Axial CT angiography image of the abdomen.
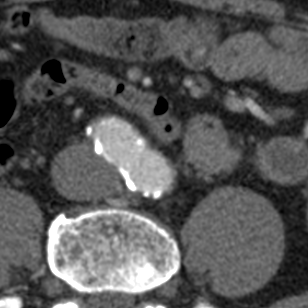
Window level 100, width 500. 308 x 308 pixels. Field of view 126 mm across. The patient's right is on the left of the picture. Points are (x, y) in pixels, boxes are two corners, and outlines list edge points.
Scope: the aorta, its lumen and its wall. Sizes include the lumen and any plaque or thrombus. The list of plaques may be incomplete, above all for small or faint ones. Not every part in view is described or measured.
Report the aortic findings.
Abdominal aorta outline (108, 120) (127, 121) (145, 141) (145, 146) (165, 159) (171, 170) (171, 181) (157, 197) (146, 197) (140, 191) (130, 191) (117, 168) (95, 153) (94, 138): not aneurysmal, dissected or narrowed, at or near the bifurcation, short axis about 18 mm. Patent lumen: (148, 168), about 200 HU. Wall calcification: (98, 148); (130, 185); (139, 142); (157, 194).